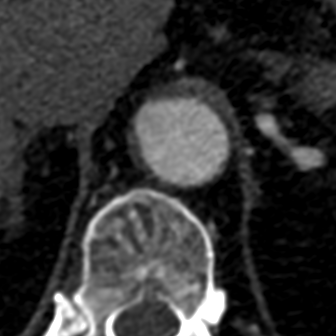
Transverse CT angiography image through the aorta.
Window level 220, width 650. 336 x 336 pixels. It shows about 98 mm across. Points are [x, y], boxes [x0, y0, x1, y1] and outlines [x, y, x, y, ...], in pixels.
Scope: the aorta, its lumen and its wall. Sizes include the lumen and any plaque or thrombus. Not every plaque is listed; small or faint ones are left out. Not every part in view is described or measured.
FINDINGS
Aorta [130, 99, 226, 183]: not aneurysmal, dissected or narrowed, diameter about 27 mm. Non-calcified plaque or thrombus: outline [132, 130, 141, 141, 146, 162, 143, 166, 130, 150], on the right side.
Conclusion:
No aneurysm, dissection or stenosis here. Atherosclerosis, with non-calcified plaque or thrombus.